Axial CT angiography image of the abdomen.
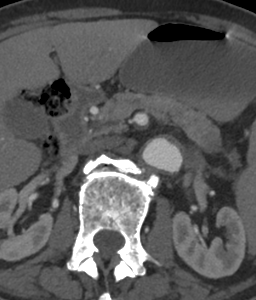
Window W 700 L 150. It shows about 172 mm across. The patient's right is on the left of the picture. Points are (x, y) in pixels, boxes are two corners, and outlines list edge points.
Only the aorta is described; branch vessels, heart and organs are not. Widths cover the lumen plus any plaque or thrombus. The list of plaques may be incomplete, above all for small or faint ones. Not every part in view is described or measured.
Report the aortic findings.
Abdominal aorta (139, 139)-(181, 171): not aneurysmal, dissected or narrowed, short axis about 22 mm (oblique cut). Contrast-filled lumen: outline (156, 139) (163, 139) (177, 149) (181, 161) (176, 169) (169, 170) (161, 168) (145, 160) (143, 157) (144, 151) (148, 145), about 260 HU. Non-calcified plaque or thrombus: (149, 166), on the right posterior side, near 60 HU.